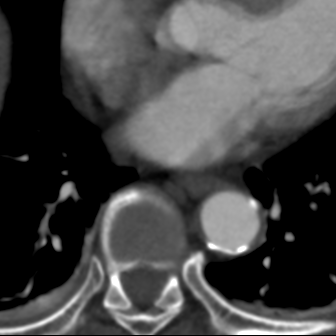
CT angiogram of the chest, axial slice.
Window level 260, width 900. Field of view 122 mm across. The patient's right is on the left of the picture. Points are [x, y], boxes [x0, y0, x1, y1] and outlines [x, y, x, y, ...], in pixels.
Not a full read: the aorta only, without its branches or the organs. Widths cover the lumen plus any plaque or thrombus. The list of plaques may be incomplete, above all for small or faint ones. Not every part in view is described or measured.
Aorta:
Descending aorta [201, 193, 261, 254]: not aneurysmal, dissected or narrowed, about 23 mm across. Patent lumen: outline [218, 193, 239, 193, 246, 198, 252, 209, 250, 213, 259, 221, 254, 236, 233, 245, 224, 243, 221, 238, 207, 236, 201, 224, 201, 210, 203, 204], near 390 HU. Calcified plaque: [241, 249], along the posterior wall; [252, 203], along the left anterior wall.
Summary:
No aneurysm, dissection or stenosis here. Atherosclerosis, with aortic wall calcification.